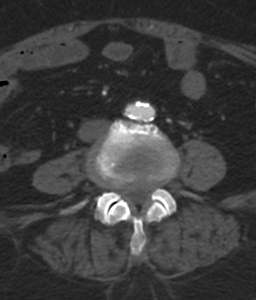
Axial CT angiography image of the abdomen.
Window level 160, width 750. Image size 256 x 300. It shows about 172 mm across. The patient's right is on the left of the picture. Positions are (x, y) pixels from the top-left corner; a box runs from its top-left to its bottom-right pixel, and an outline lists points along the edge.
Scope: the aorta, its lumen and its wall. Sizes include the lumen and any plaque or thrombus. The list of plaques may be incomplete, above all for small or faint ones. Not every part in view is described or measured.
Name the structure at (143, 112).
Lumen of the abdominal aorta.
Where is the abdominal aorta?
(126, 102)-(153, 121).
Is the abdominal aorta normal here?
Without aneurysm or stenosis.
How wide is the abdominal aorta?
At or near the bifurcation, short axis about 13 mm.
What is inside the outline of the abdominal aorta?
Lumen: (143, 112). Calcified plaque: (131, 116), along the right posterior wall; (146, 105), along the anterior wall; (151, 118), on the left posterior side.